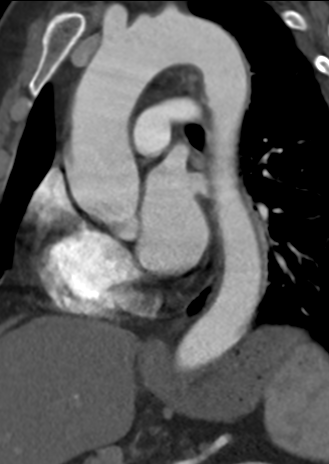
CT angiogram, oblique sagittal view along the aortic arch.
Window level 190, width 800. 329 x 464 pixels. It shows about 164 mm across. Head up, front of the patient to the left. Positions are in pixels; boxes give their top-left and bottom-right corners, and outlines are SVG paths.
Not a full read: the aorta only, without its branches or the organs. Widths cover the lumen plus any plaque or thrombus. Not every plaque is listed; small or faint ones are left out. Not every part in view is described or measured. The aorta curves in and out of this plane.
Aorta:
Aorta from the ascending part to the descending thoracic part x1=66 y1=6 x2=262 y2=368: single lumen, without aneurysm or stenosis, greatest width here about 31 mm. Non-calcified wall material: (x=254, y=226).
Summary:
No aneurysm, dissection or stenosis here. Non-calcified plaque or thrombus.